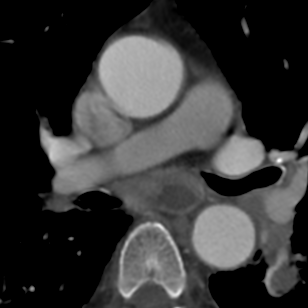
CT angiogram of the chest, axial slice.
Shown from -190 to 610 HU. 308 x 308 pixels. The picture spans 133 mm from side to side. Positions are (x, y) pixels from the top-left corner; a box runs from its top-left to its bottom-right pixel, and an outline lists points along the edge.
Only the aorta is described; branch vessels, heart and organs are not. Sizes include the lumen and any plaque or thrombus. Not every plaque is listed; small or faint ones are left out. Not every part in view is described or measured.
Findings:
Ascending aorta (99, 35)-(183, 117): slightly wide (borderline), with no dissection or stenosis, measuring 37 by 36 mm.
Descending aorta (192, 205)-(254, 268): not aneurysmal, dissected or narrowed, 29 x 27 mm.
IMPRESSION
Borderline calibre of the ascending aorta.